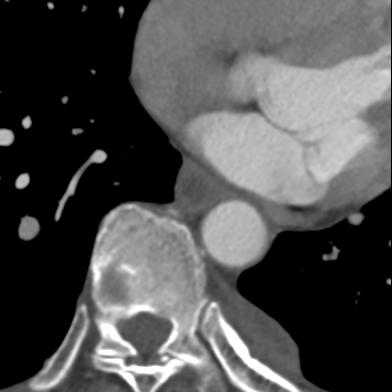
Axial CT angiogram image of the chest.
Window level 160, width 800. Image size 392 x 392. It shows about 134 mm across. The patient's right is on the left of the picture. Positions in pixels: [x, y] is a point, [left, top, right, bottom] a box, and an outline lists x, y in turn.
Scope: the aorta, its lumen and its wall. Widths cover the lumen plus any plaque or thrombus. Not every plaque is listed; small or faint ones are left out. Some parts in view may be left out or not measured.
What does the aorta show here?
[{"segment": "descending aorta", "location": "[204, 202, 262, 264]", "finding": "no aneurysm, dissection or stenosis", "size": "measuring 22 by 20 mm", "lumen": "near 320 HU"}]